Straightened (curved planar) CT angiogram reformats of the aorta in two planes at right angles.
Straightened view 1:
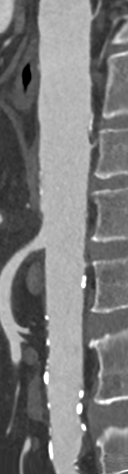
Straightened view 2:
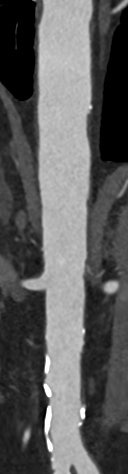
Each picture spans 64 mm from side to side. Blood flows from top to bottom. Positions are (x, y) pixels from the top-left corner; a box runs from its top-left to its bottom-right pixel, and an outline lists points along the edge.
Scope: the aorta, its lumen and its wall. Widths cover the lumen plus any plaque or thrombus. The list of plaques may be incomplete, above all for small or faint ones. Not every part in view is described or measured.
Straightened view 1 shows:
Aorta from the descending thoracic part to the abdominal part (37, 0)-(92, 473): no aneurysm, dissection or stenosis, up to about 26 mm wide on this picture. Wall calcification: (46, 379); (50, 449); (79, 409); (81, 393); (83, 284); (90, 122).
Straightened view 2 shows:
Aorta from the descending thoracic part to the abdominal part (36, 0)-(93, 473): single lumen, without aneurysm or stenosis, greatest width here about 26 mm. Non-calcified wall material: (41, 7); (91, 26). Wall calcification: (47, 365); (48, 392); (48, 415).
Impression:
No aneurysm, dissection or stenosis here. Atherosclerosis, with calcified plaque and non-calcified plaque or thrombus.